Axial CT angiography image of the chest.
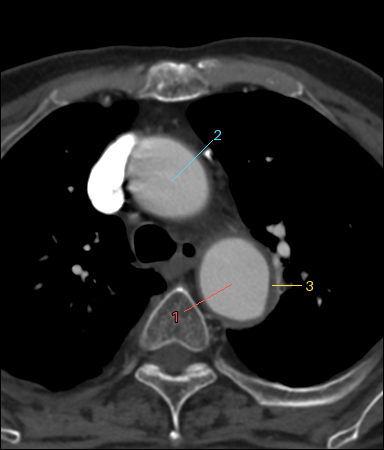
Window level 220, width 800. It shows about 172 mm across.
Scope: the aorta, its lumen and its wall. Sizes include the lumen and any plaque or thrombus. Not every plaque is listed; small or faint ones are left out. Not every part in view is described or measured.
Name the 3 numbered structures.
1. Patent lumen of the descending thoracic aorta.
2. Patent lumen of the ascending aorta.
3. Non-calcified plaque or thrombus in the descending thoracic aorta.
Mild dilatation of the descending thoracic aorta. Atherosclerosis, with non-calcified plaque or thrombus.